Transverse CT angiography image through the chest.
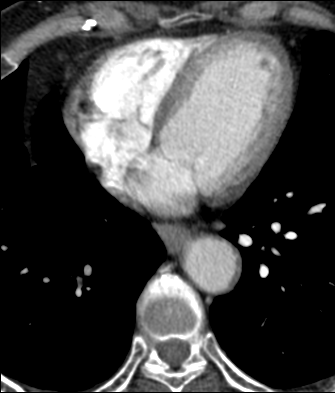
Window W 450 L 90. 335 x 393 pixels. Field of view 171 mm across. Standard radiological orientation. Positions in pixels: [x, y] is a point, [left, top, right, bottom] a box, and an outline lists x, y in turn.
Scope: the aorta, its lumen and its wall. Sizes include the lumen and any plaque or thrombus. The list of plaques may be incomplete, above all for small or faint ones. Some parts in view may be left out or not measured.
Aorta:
Descending aorta [186, 237, 243, 292]: single lumen, without aneurysm or stenosis, 30 x 29 mm. Patent lumen: outline [206, 238, 224, 242, 231, 248, 231, 253, 235, 257, 233, 261, 235, 267, 231, 278, 227, 282, 227, 286, 219, 290, 205, 289, 193, 280, 186, 269, 186, 253, 189, 245]. Non-calcified plaque or thrombus: outline [219, 237, 232, 242, 243, 260, 241, 276, 228, 290, 226, 288, 234, 273, 236, 267, 234, 261, 237, 255, 232, 253, 232, 248, 224, 241, 218, 240], on the left side, near 30 HU.
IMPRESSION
No aneurysm, dissection or stenosis here. Atherosclerosis, with non-calcified plaque or thrombus.